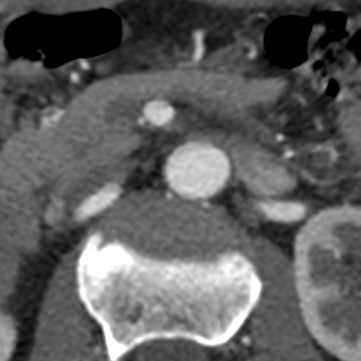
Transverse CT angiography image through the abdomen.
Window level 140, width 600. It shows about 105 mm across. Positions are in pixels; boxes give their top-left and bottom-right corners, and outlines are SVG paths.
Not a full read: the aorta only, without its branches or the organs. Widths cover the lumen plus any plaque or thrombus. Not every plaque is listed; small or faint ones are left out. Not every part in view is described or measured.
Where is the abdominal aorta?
x1=165 y1=140 x2=228 y2=199.
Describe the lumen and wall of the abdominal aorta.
Patent lumen: near 310 HU.
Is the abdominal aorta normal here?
Not aneurysmal, dissected or narrowed.
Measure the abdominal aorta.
19 x 17 mm.